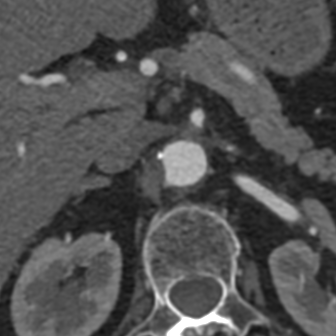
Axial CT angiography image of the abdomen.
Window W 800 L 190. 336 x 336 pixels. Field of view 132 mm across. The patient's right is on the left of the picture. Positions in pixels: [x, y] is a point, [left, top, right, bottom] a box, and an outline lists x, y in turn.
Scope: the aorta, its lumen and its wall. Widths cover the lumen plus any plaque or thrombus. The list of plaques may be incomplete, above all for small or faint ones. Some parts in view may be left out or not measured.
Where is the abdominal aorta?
Outline [174, 143, 196, 144, 204, 155, 207, 176, 192, 191, 175, 188, 167, 180, 166, 169, 159, 160, 159, 153].
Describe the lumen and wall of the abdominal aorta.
Patent lumen: near 340 HU. Non-calcified plaque or thrombus: outline [205, 172, 207, 176, 198, 188, 192, 191, 176, 188, 177, 185, 195, 182], along the left posterior wall, about 50 HU. Wall calcification: [160, 155], on the right anterior side.
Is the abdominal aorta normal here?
Single lumen, without aneurysm or stenosis.
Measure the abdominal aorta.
Measuring 21 by 18 mm.